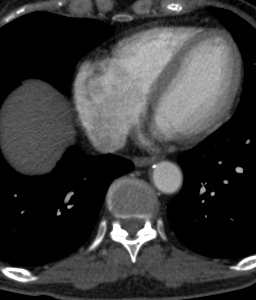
Axial CT angiography image of the chest.
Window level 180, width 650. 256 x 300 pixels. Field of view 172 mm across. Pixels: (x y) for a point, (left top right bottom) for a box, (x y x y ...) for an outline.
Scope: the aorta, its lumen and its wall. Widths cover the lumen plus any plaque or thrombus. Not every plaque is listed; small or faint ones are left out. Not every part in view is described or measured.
Findings:
Descending thoracic aorta outline (159 160 171 160 176 163 181 170 181 182 172 192 159 192 154 189 149 182 149 170 152 165): not aneurysmal, dissected or narrowed, measuring 23 by 22 mm. Lumen: (167 178), about 260 HU. Calcified plaque: (154 166), on the right anterior side.
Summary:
No aneurysm, dissection or stenosis here. Atherosclerosis, with aortic wall calcification.